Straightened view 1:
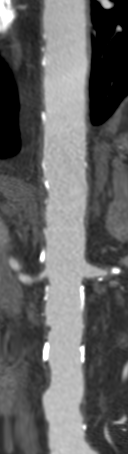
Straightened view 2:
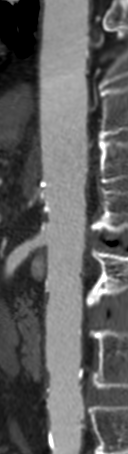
CT angiography: the aorta straightened along its center line, two perpendicular views.
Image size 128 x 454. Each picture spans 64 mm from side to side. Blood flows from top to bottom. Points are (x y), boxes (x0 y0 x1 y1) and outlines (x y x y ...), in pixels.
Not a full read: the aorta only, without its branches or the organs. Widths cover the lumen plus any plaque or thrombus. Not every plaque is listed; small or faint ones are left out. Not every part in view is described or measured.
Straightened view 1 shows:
Aorta from the descending thoracic part to the abdominal part (37 0 93 453): not aneurysmal, dissected or narrowed, greatest width here about 22 mm. Non-calcified wall material: (44 206); (45 191); (48 328). Calcified plaque: (42 257); (46 297); (46 348); (47 185); (82 295); (82 349).
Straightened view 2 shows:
Aorta from the descending thoracic part to the abdominal part (36 0 89 453): no aneurysm, dissection or stenosis, up to about 24 mm wide on this picture. Non-calcified wall material: (47 379). Calcified plaque: (46 208); (50 440); (80 374).
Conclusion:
No aneurysm, dissection or stenosis here. Atherosclerosis, with calcified and non-calcified wall material.